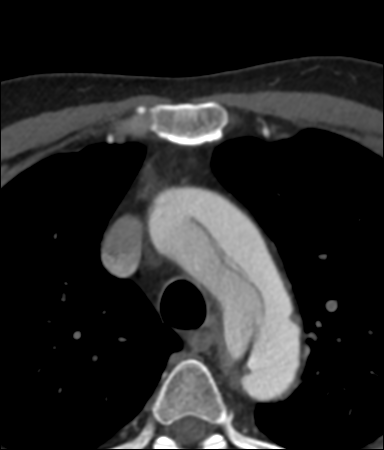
Transverse CT angiography image through the upper chest.
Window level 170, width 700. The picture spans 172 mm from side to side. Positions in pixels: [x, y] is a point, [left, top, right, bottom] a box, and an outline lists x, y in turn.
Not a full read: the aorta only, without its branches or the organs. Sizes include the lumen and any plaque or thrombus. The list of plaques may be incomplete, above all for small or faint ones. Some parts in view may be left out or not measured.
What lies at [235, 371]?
Non-calcified plaque or thrombus in the aortic arch.
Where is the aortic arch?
Outline [183, 188, 214, 194, 244, 215, 258, 232, 281, 279, 290, 300, 291, 321, 299, 329, 299, 356, 294, 379, 280, 396, 256, 399, 227, 380, 219, 357, 224, 331, 221, 302, 153, 242, 150, 215, 155, 201, 162, 192].
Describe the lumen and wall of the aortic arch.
True lumen: outline [152, 212, 192, 222, 207, 235, 211, 245, 218, 240, 233, 255, 239, 267, 236, 273, 245, 278, 251, 303, 259, 309, 256, 317, 260, 323, 251, 329, 257, 335, 249, 338, 246, 349, 236, 359, 227, 350, 222, 303, 178, 261, 155, 245, 150, 234]. False lumen: outline [183, 188, 214, 194, 244, 215, 281, 279, 288, 318, 299, 329, 299, 356, 280, 396, 256, 399, 241, 382, 262, 334, 258, 314, 267, 312, 260, 292, 252, 297, 254, 284, 200, 221, 155, 211, 162, 192], near 320 HU. Non-calcified plaque or thrombus: [235, 371].
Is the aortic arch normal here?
Dissected, with a true and a false lumen.
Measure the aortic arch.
Cut lengthwise, about 35 mm wide.